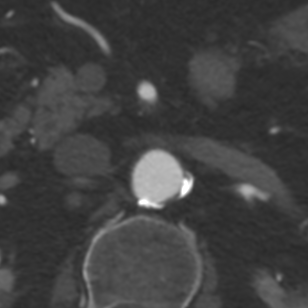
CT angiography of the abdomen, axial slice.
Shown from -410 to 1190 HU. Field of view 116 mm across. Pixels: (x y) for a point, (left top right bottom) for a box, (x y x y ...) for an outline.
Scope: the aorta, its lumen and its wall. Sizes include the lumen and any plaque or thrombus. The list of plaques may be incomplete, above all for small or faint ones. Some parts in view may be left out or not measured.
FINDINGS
Abdominal aorta outline (148 150 168 151 193 180 193 188 182 197 170 198 163 207 141 209 132 191 132 168): no aneurysm, dissection or stenosis, measuring 23 by 22 mm. Patent lumen: outline (148 150 168 151 185 170 183 175 177 177 178 196 163 201 151 192 151 188 143 188 136 193 132 191 132 168), near 720 HU. Calcified plaque: (143 201), along the right posterior wall; (184 189), along the left wall.
Summary:
No aneurysm, dissection or stenosis here. Aortic wall calcification.